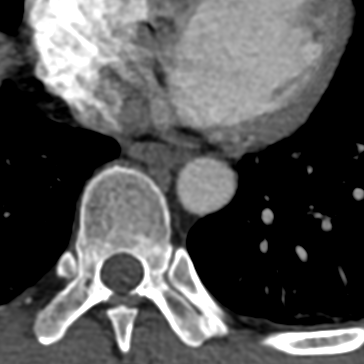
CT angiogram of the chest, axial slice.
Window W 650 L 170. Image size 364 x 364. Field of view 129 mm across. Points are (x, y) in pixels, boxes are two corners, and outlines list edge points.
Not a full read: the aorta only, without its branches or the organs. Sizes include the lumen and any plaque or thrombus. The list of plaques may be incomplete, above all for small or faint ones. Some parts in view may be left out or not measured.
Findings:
Descending aorta (178, 159)-(237, 211): no aneurysm, dissection or stenosis, measuring 21 by 18 mm. Patent lumen: about 240 HU.
Impression:
No aneurysm, dissection or stenosis here.